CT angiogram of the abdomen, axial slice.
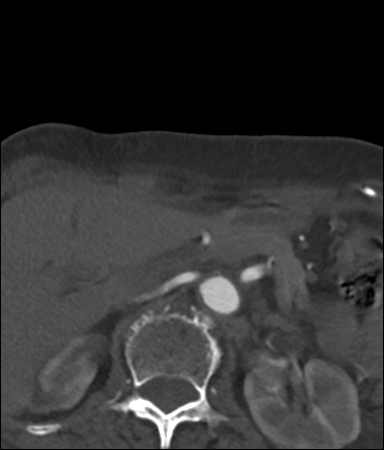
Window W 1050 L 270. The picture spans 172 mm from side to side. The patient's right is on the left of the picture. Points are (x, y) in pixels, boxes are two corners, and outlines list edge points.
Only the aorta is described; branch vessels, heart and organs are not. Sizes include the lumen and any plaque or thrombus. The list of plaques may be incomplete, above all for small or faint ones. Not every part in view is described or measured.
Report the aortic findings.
[{"segment": "abdominal aorta", "location": "outline (213, 278) (225, 279) (237, 295) (237, 305) (221, 315) (211, 315) (198, 299) (198, 290)", "finding": "no aneurysm, dissection or stenosis", "size": "diameter about 17 mm", "lumen": "near 510 HU", "non-calcified wall material": "(211, 311), on the right posterior side, about 80 HU"}]